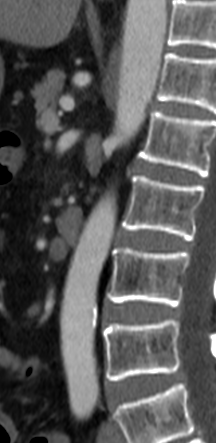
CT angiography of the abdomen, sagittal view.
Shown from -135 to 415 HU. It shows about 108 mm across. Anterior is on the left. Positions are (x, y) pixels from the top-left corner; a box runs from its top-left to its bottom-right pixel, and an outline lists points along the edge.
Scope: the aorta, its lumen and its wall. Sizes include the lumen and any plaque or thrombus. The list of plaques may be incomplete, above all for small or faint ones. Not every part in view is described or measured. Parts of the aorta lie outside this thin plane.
FINDINGS
Aorta from the descending thoracic part to the abdominal part (116, 0)-(165, 139): single lumen, without aneurysm or stenosis, greatest width here about 20 mm.
Abdominal aorta outline (101, 201) (111, 203) (113, 227) (101, 267) (97, 273) (93, 293) (96, 319) (92, 330) (91, 355) (97, 391) (94, 397) (71, 397) (63, 354) (64, 299) (81, 238): single lumen, without aneurysm or stenosis, up to about 16 mm wide on this picture. Wall calcification: (94, 311).
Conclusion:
No aneurysm, dissection or stenosis here. Atherosclerosis, with aortic wall calcification.